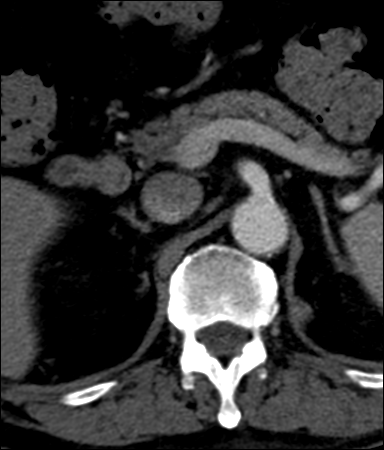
Transverse CT angiogram image through the aorta.
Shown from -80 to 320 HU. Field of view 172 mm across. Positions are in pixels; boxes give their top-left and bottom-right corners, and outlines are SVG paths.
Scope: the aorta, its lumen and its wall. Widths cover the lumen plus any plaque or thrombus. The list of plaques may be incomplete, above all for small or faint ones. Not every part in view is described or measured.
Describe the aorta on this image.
Aorta: x1=234 y1=195 x2=285 y2=251
- finding: not aneurysmal, dissected or narrowed
- size: about 24 mm across
- contrast-filled lumen: about 190 HU